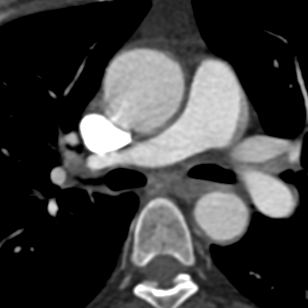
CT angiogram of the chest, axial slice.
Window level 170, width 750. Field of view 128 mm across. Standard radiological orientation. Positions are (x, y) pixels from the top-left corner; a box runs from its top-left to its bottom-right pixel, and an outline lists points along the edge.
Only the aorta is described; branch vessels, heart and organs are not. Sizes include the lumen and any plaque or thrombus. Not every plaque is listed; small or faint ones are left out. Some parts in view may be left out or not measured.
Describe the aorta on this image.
Ascending aorta: outline (137, 49) (163, 53) (179, 66) (183, 75) (183, 93) (178, 107) (161, 125) (150, 131) (121, 128) (106, 108) (105, 78) (108, 68) (116, 57)
- finding: not aneurysmal, dissected or narrowed
- size: diameter about 34 mm
- patent lumen: near 330 HU
Descending aorta: outline (212, 192) (232, 193) (242, 201) (247, 210) (242, 231) (230, 239) (213, 239) (196, 221) (195, 208) (198, 201)
- finding: unremarkable
- size: about 21 mm across